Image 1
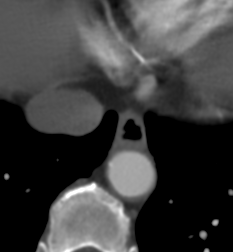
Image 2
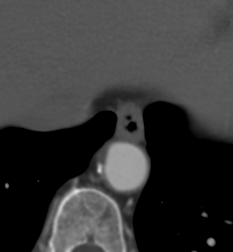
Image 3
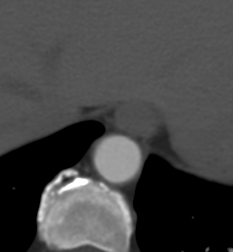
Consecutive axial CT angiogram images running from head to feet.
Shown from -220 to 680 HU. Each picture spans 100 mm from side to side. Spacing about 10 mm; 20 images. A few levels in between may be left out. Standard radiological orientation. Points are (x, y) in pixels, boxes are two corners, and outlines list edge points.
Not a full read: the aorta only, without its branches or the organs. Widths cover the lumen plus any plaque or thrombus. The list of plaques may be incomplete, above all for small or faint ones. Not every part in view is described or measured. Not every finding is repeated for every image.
Image 2. Descending aorta (96, 139)-(147, 190): no aneurysm, dissection or stenosis, 23 x 21 mm. Non-calcified plaque or thrombus: (102, 156), on the right anterior side. Calcified plaque: (99, 170), on the right side.
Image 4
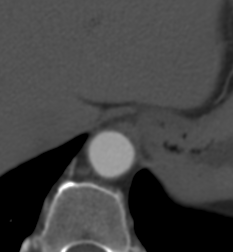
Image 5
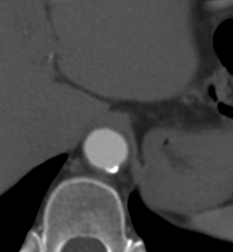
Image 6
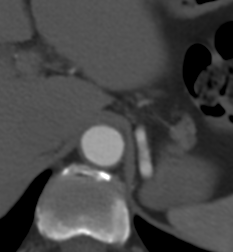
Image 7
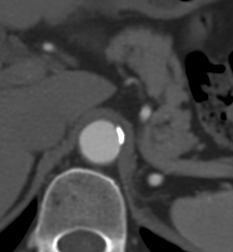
Image 5. Aorta (84, 128)-(127, 173): single lumen, without aneurysm or stenosis, measuring 20 by 18 mm. Calcified plaque: (114, 169), on the posterior side.
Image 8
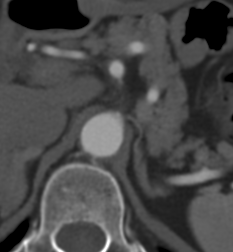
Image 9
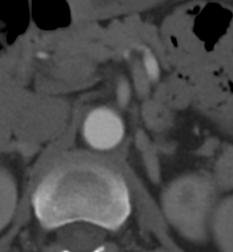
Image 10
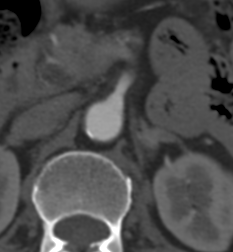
Image 10. Aorta (85, 102)-(122, 140): not aneurysmal, dissected or narrowed, diameter about 17 mm. Calcified plaque: (90, 134), along the right posterior wall.
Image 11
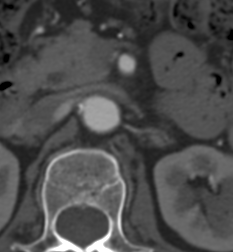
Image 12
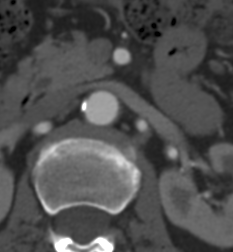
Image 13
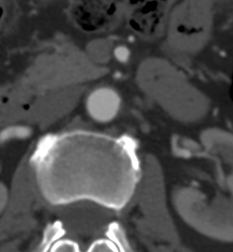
Image 13. Abdominal aorta (87, 88)-(119, 121): no aneurysm, dissection or stenosis, about 14 mm across.
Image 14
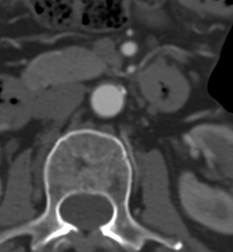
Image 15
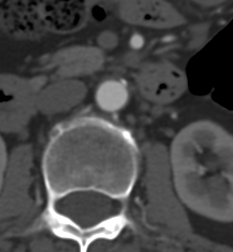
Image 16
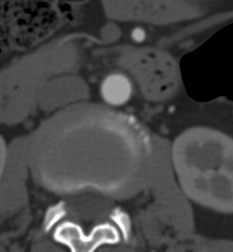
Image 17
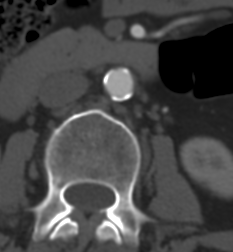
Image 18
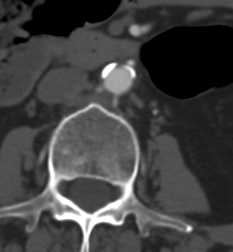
Image 17. Abdominal aorta (104, 69)-(133, 101): no aneurysm, dissection or stenosis, measuring 15 by 13 mm. Calcified plaque: (105, 79), along the right anterior wall; (115, 98), along the posterior wall; (127, 96), along the left posterior wall.
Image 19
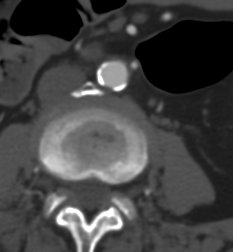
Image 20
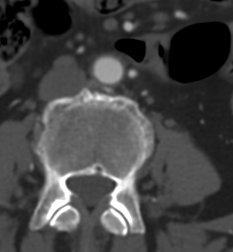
Image 19. Abdominal aorta (96, 61)-(127, 90): no aneurysm, dissection or stenosis, measuring 15 by 13 mm. Contrast-filled lumen: (115, 73). Calcified plaque: (100, 80), on the right side; (118, 88), along the left posterior wall.
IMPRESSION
No aneurysm, dissection or stenosis on these images. Atherosclerosis, with calcified and non-calcified wall material.